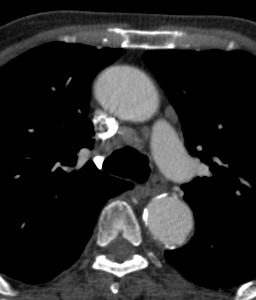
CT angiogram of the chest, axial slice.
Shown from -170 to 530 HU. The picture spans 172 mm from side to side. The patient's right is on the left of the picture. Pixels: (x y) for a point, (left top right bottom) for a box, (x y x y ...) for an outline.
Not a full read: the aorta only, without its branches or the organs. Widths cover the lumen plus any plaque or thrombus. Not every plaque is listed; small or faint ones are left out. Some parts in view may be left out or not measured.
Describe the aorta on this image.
Ascending aorta (96 67 156 120): single lumen, without dissection or stenosis; this cut does not show the true width, short axis about 34 mm (oblique cut). Contrast-filled lumen: near 280 HU.
Descending thoracic aorta (142 193 191 248): mildly dilated, diameter about 34 mm. Calcified plaque: (145 215), on the right side; (163 195), along the anterior wall; (172 247), along the posterior wall.